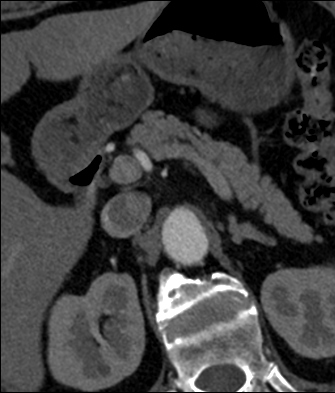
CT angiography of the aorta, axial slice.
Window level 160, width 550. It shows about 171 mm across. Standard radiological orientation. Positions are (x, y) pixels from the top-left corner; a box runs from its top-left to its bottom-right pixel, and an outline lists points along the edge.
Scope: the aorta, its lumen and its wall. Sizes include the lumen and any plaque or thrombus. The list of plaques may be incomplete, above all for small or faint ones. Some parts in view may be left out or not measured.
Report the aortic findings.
Aorta outline (184, 204) (198, 206) (216, 226) (216, 239) (198, 260) (190, 262) (183, 262) (173, 257) (166, 249) (162, 238) (164, 224) (168, 217): no aneurysm, dissection or stenosis, diameter about 28 mm. Lumen: (184, 238), near 230 HU. Non-calcified plaque or thrombus: (209, 226), along the left anterior wall, about 50 HU.